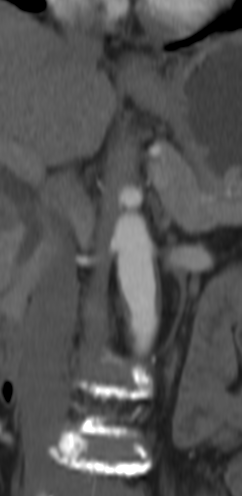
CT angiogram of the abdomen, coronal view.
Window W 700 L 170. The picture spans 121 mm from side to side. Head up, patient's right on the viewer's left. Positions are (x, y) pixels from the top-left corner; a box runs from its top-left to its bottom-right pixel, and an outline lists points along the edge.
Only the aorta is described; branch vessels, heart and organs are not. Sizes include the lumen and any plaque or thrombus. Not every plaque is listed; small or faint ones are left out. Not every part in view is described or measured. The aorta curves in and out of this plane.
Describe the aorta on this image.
[{"segment": "abdominal aorta", "location": "(110, 210)-(161, 352)", "finding": "no aneurysm, dissection or stenosis", "size": "up to about 20 mm wide on this picture", "non-calcified wall material": "(128, 315); (158, 294)"}]